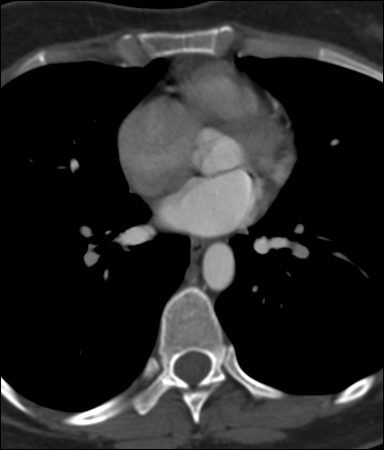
CT angiogram of the chest, axial slice.
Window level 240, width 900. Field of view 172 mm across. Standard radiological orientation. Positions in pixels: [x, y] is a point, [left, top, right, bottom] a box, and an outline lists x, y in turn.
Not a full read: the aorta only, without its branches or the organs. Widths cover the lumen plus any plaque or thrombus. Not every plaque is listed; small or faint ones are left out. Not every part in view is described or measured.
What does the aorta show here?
Descending aorta [204, 243, 233, 288]: normal, about 13 mm wide, cut at a slant.